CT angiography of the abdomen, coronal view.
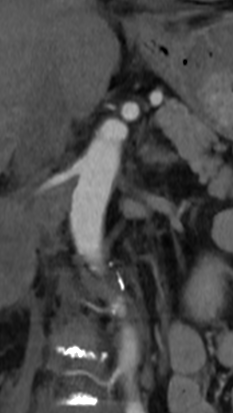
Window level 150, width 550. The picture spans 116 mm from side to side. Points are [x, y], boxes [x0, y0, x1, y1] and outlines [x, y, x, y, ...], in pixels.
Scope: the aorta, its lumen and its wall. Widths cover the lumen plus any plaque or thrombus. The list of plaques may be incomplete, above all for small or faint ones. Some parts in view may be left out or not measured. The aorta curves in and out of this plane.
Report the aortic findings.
Abdominal aorta: outline [107, 124, 113, 124, 116, 127, 116, 139, 113, 146, 116, 147, 117, 161, 100, 215, 98, 255, 89, 256, 81, 251, 75, 238, 71, 216, 72, 204, 80, 179, 80, 160, 88, 154, 93, 143, 101, 138, 103, 135, 101, 130]
- finding: single lumen, without aneurysm or stenosis
- size: greatest width here about 17 mm